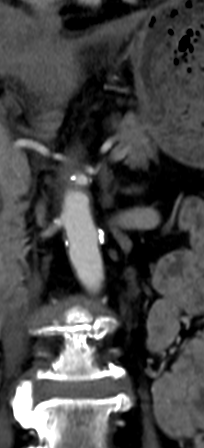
Coronal CT angiogram reformat of the abdominal aorta.
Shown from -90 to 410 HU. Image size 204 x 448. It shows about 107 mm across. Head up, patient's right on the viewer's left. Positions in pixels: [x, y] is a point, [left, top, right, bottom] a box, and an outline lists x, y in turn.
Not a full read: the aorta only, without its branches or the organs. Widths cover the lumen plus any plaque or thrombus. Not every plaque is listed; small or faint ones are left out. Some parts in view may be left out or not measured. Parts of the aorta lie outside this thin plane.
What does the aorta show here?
Abdominal aorta [61, 192, 101, 286]: single lumen, without aneurysm or stenosis, greatest width here about 15 mm.